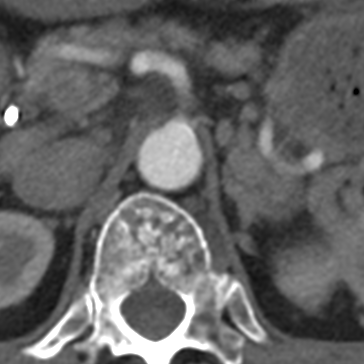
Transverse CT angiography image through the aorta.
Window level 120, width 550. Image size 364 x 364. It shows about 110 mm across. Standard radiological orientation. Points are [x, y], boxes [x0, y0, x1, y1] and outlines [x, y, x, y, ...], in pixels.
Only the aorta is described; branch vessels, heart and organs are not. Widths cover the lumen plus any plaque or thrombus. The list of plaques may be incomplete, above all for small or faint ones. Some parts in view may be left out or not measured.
Aorta:
Aorta [139, 118, 200, 188]: not aneurysmal, dissected or narrowed, measuring 21 by 18 mm.
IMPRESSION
No aneurysm, dissection or stenosis here.